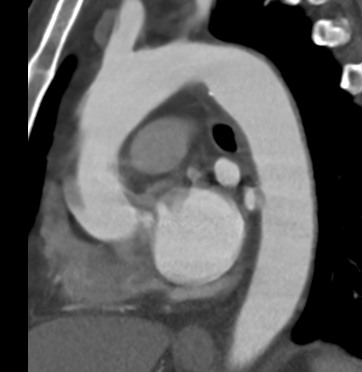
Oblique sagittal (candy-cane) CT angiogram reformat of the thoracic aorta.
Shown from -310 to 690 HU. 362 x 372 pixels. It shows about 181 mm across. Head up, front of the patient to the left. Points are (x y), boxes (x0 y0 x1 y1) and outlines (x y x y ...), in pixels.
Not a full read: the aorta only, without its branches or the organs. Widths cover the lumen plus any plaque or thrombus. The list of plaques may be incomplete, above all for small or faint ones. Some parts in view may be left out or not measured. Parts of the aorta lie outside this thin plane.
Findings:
Aorta from the ascending part to the descending thoracic part (71 40 312 365): not aneurysmal, dissected or narrowed, up to about 33 mm wide on this picture. Wall calcification: (211 93).
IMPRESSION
No aneurysm, dissection or stenosis here. Atherosclerosis, with aortic wall calcification.